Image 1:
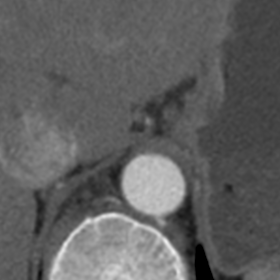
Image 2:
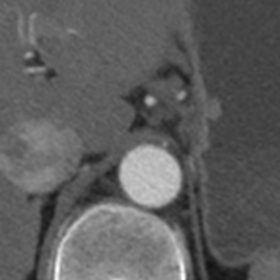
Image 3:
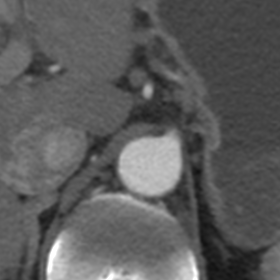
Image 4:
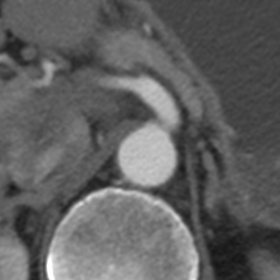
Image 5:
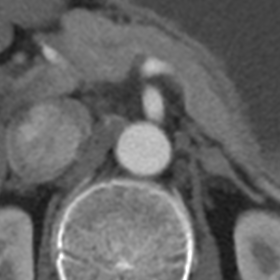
Consecutive axial CT angiography images running from head to feet.
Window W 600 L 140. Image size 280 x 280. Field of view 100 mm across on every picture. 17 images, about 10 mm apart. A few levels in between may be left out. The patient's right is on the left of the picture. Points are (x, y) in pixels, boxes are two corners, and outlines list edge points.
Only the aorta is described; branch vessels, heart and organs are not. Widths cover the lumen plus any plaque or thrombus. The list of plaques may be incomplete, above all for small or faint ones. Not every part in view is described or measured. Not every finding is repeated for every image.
Image 1. Aorta (122, 155)-(183, 216): normal, measuring 23 by 21 mm.
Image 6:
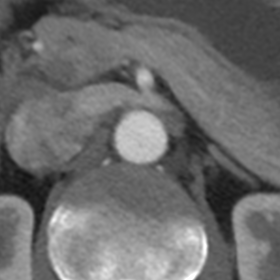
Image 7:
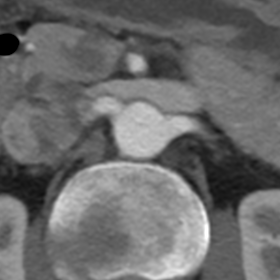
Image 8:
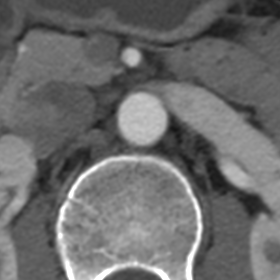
Image 6. Abdominal aorta (115, 112)-(166, 162): unremarkable, diameter about 18 mm.
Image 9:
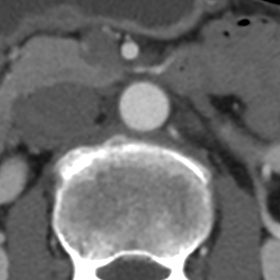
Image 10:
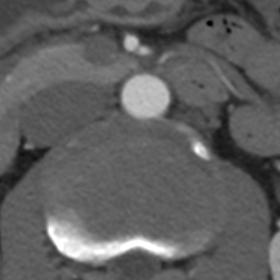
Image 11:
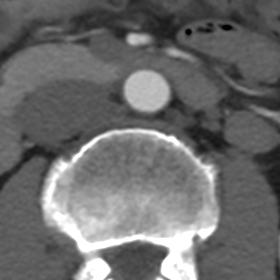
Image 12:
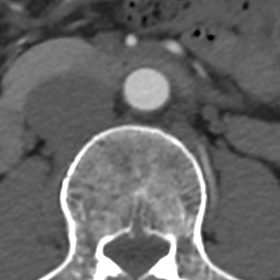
Image 10. Abdominal aorta (122, 76)-(168, 116): normal, measuring 17 by 15 mm.
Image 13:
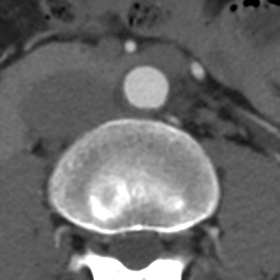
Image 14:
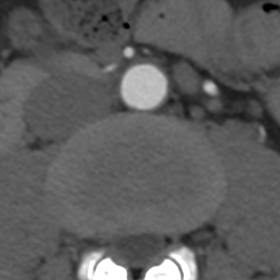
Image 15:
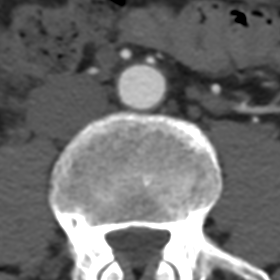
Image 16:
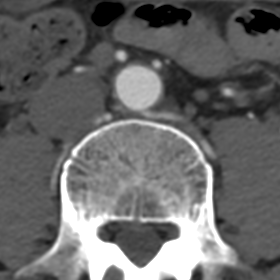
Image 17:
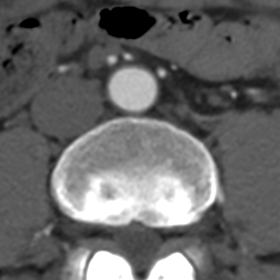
Image 15. Abdominal aorta (118, 65)-(164, 107): unremarkable, about 16 mm across.
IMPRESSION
Normal aorta on these images.